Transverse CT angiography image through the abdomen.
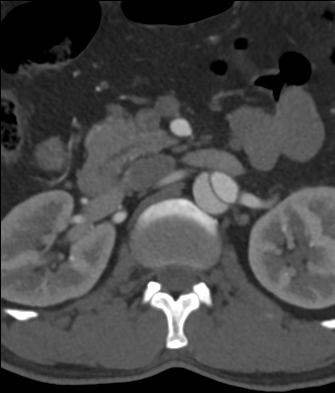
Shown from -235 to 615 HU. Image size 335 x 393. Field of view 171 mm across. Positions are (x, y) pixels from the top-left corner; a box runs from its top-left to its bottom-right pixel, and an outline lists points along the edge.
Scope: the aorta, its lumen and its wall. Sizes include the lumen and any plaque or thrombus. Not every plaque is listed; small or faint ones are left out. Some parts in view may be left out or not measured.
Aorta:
Abdominal aorta outline (212, 173) (223, 173) (236, 185) (235, 199) (217, 213) (203, 211) (194, 195) (194, 185) (197, 179) (202, 174): dissection, with two lumens, diameter about 22 mm. True lumen: outline (214, 173) (225, 174) (236, 185) (236, 197) (232, 202) (224, 201) (216, 194) (211, 181), on the left anterior side, near 320 HU. False lumen: (206, 198), along the right posterior wall, about 270 HU.
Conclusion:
Dissection of the abdominal aorta.